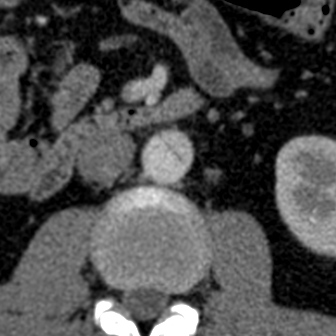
CT angiography of the abdomen, axial slice.
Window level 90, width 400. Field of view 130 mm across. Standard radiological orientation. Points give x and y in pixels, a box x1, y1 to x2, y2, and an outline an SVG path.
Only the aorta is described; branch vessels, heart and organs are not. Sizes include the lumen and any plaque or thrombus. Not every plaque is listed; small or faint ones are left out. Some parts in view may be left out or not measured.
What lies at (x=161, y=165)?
False lumen of the abdominal aorta.
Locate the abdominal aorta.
x1=144 y1=133 x2=190 y2=182.
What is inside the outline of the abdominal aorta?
True lumen: outline M163 133H168L169 138L174 133H180L190 144V159H184L162 140Z, along the left anterior wall. False lumen: outline M155 136H159V144L169 150L172 157L186 165L174 182H158L144 171V150Z, on the right posterior side, near 170 HU.
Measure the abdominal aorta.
Measuring 21 by 18 mm.
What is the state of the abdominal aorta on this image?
Dissected, with a true and a false lumen.